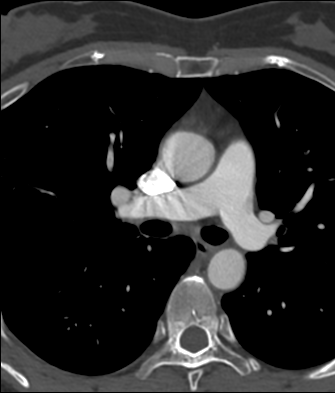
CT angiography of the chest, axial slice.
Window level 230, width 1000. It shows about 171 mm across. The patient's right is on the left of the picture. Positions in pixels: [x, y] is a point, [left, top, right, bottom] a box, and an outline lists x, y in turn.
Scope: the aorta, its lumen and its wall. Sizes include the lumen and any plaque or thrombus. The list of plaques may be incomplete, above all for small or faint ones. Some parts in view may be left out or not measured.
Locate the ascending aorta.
[161, 130, 214, 180].
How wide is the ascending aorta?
Measuring 28 by 25 mm.
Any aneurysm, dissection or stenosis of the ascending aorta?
Not aneurysmal, dissected or narrowed.
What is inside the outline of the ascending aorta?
Patent lumen: near 380 HU.
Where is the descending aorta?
[208, 249, 243, 289].
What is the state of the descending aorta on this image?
Not aneurysmal, dissected or narrowed.
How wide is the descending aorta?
Measuring 22 by 18 mm.
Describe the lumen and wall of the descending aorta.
Patent lumen: about 380 HU.